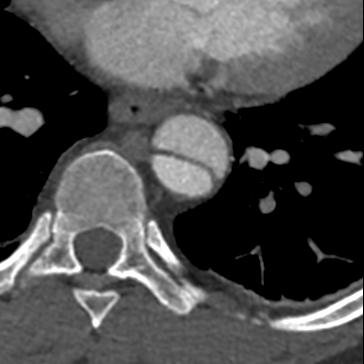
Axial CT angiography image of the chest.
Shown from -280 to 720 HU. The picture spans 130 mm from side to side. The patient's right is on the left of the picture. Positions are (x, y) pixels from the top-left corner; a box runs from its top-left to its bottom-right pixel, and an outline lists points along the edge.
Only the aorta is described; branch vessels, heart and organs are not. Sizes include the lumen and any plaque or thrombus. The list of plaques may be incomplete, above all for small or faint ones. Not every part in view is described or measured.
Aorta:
Descending thoracic aorta outline (177, 115) (195, 115) (204, 119) (226, 144) (226, 168) (202, 194) (176, 192) (153, 169) (155, 133) (167, 119): dissection, measuring 29 by 26 mm. True lumen: outline (155, 155) (173, 156) (198, 164) (210, 174) (211, 185) (202, 194) (184, 194) (169, 188) (153, 168), along the posterior wall, about 430 HU. False lumen: (191, 136), on the anterior side, about 350 HU.
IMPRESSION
Dissection of the descending thoracic aorta.